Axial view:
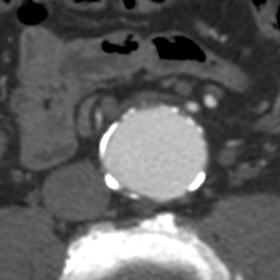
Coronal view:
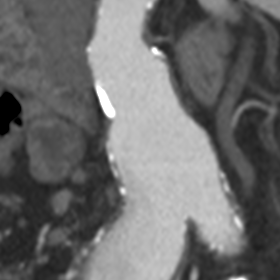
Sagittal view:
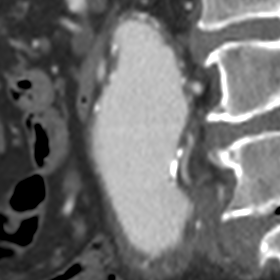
Enlarged CT angiogram views of one spot on the aorta in three planes.
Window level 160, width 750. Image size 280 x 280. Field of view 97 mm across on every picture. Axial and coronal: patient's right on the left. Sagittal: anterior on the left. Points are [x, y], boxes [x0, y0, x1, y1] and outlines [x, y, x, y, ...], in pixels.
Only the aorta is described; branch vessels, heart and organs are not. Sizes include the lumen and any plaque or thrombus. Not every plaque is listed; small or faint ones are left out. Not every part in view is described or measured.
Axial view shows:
Abdominal aorta [99, 106, 206, 201]: aneurysmal dilatation, measuring 38 by 33 mm. Non-calcified wall material: [125, 194], on the right posterior side. Calcified plaque: [104, 141], on the right side; [111, 183], on the right posterior side; [174, 110], on the left anterior side; [200, 178], on the left posterior side.
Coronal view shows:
Abdominal aorta outline [129, 12, 146, 12, 142, 36, 151, 37, 149, 42, 162, 51, 180, 107, 211, 138, 217, 165, 241, 202, 236, 206, 239, 226, 100, 225, 109, 216, 122, 216, 125, 202, 121, 181, 112, 176, 106, 117, 94, 96, 92, 70, 83, 51, 92, 39, 96, 15]: aneurysmal dilatation, up to about 34 mm wide on this picture. Non-calcified wall material: [110, 221]; [234, 199]. Calcified plaque: [104, 101]; [123, 190]; [154, 50].
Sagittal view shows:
Abdominal aorta [90, 13, 195, 188]: aneurysm, greatest width here about 34 mm. Non-calcified wall material: [190, 127]. Calcified plaque: [173, 168].
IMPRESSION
Aneurysm of the abdominal aorta. Calcified plaque and non-calcified plaque or thrombus.